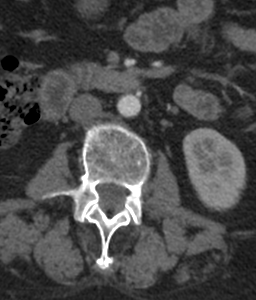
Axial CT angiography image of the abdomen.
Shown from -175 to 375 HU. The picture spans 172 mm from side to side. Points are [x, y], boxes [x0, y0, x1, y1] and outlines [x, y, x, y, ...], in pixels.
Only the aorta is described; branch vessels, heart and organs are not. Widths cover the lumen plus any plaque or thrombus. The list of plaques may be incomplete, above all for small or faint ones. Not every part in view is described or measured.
Findings:
Abdominal aorta [119, 96, 139, 115]: single lumen, without aneurysm or stenosis, measuring 14 by 13 mm.
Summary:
No aneurysm, dissection or stenosis here.